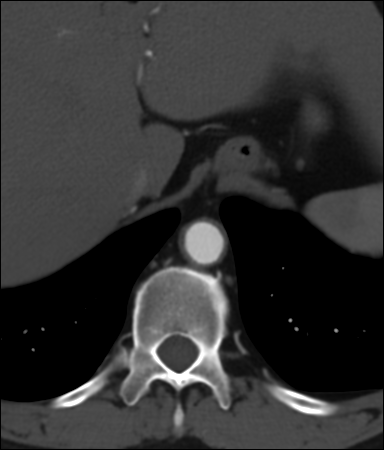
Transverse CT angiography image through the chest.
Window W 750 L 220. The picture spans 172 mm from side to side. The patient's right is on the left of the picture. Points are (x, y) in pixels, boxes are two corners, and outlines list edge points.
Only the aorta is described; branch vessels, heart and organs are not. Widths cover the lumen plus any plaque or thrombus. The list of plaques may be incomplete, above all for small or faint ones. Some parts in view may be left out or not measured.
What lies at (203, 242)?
Contrast-filled lumen of the descending aorta.
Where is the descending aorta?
(185, 222)-(222, 263).
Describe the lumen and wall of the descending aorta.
Contrast-filled lumen: about 380 HU.
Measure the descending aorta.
Measuring 19 by 17 mm.
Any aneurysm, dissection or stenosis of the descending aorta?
Single lumen, without aneurysm or stenosis.